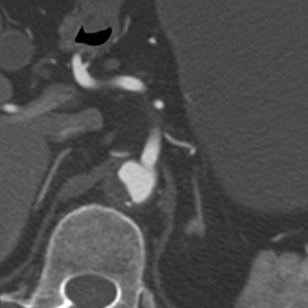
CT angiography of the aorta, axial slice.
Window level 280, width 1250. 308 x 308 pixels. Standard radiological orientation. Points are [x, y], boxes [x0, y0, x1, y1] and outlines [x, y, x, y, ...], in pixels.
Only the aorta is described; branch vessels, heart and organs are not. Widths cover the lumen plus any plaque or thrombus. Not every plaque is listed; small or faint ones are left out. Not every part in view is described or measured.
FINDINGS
Aorta [108, 153, 156, 208]: non-enhancing thickening of the wall. Lumen: outline [143, 153, 154, 158, 154, 184, 142, 200, 135, 202, 118, 171, 132, 161, 141, 167], along the left anterior wall, 60% of the cross-section. Wall thickening: [119, 191], along the right posterior wall, near 40 HU.
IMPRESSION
Non-enhancing wall thickening of the aorta.